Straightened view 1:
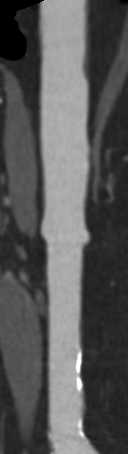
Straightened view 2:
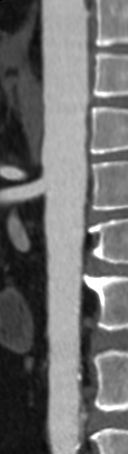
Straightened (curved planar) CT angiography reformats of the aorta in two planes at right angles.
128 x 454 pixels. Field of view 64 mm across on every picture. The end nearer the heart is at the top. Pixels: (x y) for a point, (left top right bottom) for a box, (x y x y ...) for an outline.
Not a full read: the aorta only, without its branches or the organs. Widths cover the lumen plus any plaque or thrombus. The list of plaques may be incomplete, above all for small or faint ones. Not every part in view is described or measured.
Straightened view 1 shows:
[{"segment": "aorta from the descending thoracic part to the abdominal part", "location": "(41 0 95 453)", "finding": "no aneurysm, dissection or stenosis", "size": "up to about 23 mm wide on this picture", "wall calcification": "(79 383); (81 433)"}]
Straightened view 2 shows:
[{"segment": "aorta from the descending thoracic part to the abdominal part", "location": "(42 0 88 453)", "finding": "no aneurysm, dissection or stenosis", "size": "up to about 22 mm wide on this picture", "wall calcification": "(76 447)"}]
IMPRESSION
No aneurysm, dissection or stenosis here. Atherosclerosis, with calcified plaque.